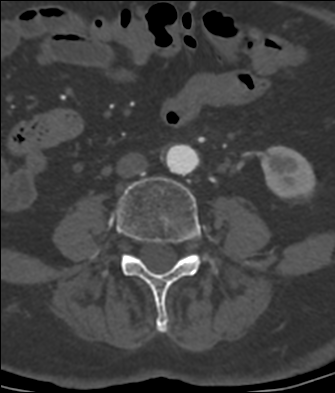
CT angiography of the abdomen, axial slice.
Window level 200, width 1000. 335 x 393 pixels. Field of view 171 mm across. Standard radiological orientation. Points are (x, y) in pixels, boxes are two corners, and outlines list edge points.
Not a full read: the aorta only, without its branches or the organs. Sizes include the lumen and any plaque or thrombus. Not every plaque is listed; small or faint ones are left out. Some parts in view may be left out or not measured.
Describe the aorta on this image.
Abdominal aorta outline (167, 145) (182, 145) (191, 149) (195, 154) (193, 168) (187, 172) (173, 172) (167, 167) (164, 164) (164, 148): single lumen, without aneurysm or stenosis, measuring 18 by 14 mm. Non-calcified wall material: (167, 149), on the right anterior side, near 40 HU.